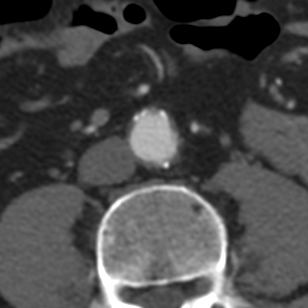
Axial CT angiogram image of the abdomen.
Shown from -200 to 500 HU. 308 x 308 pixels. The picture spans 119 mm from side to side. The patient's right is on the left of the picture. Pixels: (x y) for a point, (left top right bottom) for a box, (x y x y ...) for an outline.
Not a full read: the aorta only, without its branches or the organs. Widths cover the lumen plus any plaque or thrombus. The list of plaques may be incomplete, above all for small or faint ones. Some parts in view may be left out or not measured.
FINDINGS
Abdominal aorta (127 108 175 164): no aneurysm, dissection or stenosis, measuring 22 by 19 mm. Patent lumen: outline (149 114 168 122 170 131 175 134 175 150 160 161 140 159 127 144 131 127).
Conclusion:
No aneurysm, dissection or stenosis here.